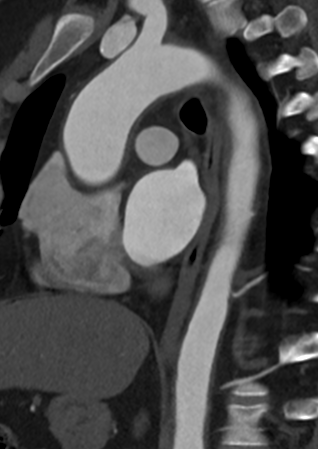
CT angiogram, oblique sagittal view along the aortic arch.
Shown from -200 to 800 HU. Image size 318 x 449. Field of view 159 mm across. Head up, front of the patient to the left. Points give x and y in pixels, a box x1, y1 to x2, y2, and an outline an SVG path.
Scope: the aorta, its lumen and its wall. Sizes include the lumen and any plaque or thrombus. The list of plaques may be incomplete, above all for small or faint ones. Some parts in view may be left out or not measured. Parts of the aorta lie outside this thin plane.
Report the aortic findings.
Aorta from the ascending part to the arch outline M133 44H169L193 49L211 62L215 75L213 78L211 76L161 94L143 108L128 130L121 162L118 165L120 167L118 173L101 185H89L92 183L81 180L73 173L64 146V127L74 100L82 90Z: single lumen, without aneurysm or stenosis, greatest width here about 31 mm.
Aorta from the descending thoracic part to the diaphragm outline M233 90L236 96L237 92L241 95L244 103L246 101L247 112L254 121L256 179L250 200L251 215L239 241L226 312L210 366L202 427L203 448H174L180 353L213 260L228 234L229 172L233 142L237 139L233 134Z: normal, cut off-center by this plane.